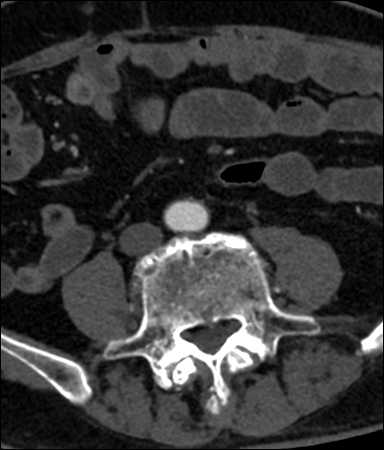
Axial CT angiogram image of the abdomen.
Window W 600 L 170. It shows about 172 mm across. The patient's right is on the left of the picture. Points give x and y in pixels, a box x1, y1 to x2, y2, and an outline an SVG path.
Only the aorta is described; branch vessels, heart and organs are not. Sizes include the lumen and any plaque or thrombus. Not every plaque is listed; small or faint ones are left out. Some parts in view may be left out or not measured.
FINDINGS
Abdominal aorta x1=165 y1=201 x2=206 y2=230: without aneurysm or stenosis, at or near the bifurcation, short axis about 13 mm.
IMPRESSION
No aneurysm, dissection or stenosis here.